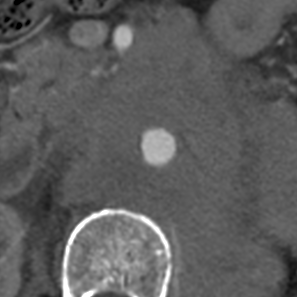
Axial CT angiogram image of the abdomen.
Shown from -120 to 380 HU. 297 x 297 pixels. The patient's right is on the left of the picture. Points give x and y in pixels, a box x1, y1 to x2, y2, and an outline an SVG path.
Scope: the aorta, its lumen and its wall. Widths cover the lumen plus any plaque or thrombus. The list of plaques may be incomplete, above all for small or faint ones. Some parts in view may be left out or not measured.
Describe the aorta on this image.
Abdominal aorta: x1=142 y1=130 x2=173 y2=164
- finding: single lumen, without aneurysm or stenosis